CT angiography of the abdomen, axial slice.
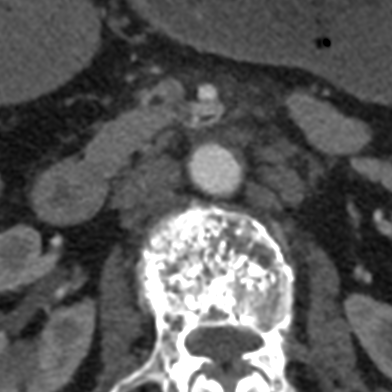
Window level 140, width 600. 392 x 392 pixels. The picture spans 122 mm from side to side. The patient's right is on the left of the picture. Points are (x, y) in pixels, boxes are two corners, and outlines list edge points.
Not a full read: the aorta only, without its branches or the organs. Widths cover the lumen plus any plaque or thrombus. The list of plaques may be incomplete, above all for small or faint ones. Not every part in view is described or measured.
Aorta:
Abdominal aorta (192, 140)-(245, 191): no aneurysm, dissection or stenosis, measuring 17 by 16 mm. Patent lumen: outline (214, 145) (228, 151) (239, 167) (238, 180) (227, 191) (204, 189) (192, 175) (192, 164) (199, 151), about 250 HU. Non-calcified wall material: (236, 154), on the left anterior side.
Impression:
No aneurysm, dissection or stenosis here. Atherosclerosis, with non-calcified plaque or thrombus.